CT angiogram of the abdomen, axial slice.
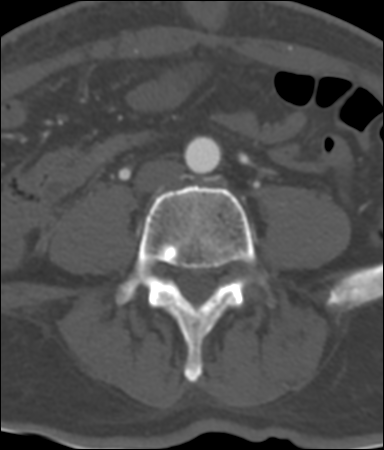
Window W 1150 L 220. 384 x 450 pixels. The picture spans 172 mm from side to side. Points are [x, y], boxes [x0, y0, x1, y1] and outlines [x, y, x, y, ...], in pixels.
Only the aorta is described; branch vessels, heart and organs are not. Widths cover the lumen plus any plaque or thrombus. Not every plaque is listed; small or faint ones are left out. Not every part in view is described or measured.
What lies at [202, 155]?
Lumen of the abdominal aorta.
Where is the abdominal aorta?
[186, 138, 219, 171].
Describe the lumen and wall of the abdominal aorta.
Lumen: about 450 HU.
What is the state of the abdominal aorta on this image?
Single lumen, without aneurysm or stenosis.
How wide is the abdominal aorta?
Diameter about 16 mm.